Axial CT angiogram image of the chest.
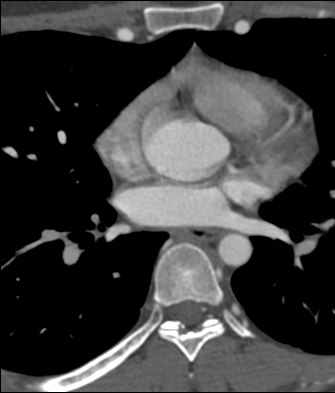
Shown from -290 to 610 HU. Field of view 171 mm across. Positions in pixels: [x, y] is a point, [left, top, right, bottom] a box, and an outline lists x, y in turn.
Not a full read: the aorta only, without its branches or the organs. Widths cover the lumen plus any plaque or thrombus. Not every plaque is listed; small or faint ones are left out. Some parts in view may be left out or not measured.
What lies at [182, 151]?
Lumen of the proximal ascending aorta.
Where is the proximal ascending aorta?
[141, 119, 228, 181].
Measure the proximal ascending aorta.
Short axis about 32 mm (oblique cut).
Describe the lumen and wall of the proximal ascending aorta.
Lumen: about 350 HU.
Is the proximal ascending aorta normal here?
Single lumen, without dissection or stenosis; this cut does not show the true width.
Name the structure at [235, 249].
Lumen of the descending aorta.
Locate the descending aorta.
[220, 236, 248, 264].
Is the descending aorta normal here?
No aneurysm, dissection or stenosis.
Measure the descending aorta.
About 15 mm across.
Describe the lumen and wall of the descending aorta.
Lumen: about 330 HU.